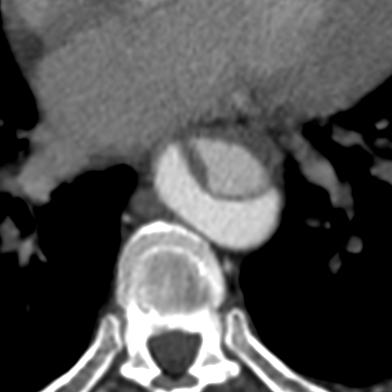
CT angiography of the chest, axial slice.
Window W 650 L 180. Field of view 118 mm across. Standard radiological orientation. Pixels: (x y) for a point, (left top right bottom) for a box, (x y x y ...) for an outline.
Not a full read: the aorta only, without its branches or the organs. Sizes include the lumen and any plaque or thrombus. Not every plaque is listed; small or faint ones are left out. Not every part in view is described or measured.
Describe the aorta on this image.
Descending thoracic aorta outline (212 121 243 126 263 144 270 157 279 209 270 233 252 247 234 249 198 238 153 188 153 162 160 146 166 141 179 141 198 126): dissected, with a true and a false lumen, short axis about 35 mm (oblique cut). True lumen: outline (192 137 223 139 243 146 266 171 270 189 258 198 241 200 239 196 235 199 225 196 207 179 207 169 189 144), on the left anterior side. False lumen: outline (168 141 179 142 190 171 203 188 211 183 233 201 259 199 276 190 279 208 270 233 260 243 245 249 223 247 192 234 153 188 156 173 153 162), on the posterior side, about 380 HU. Non-calcified plaque or thrombus: (197 168), on the right anterior side; (229 132), on the anterior side.